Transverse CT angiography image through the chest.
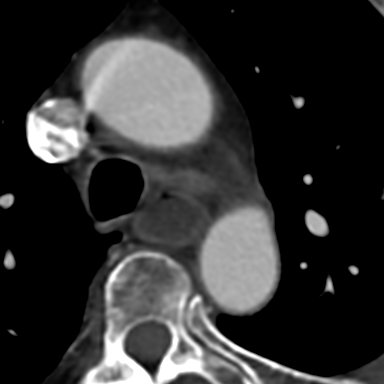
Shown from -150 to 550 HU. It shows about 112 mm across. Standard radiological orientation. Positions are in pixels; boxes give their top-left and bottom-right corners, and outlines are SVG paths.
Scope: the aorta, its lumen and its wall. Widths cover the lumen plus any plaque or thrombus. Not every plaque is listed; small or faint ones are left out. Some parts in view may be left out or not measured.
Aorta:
Ascending aorta x1=83 y1=39 x2=211 y2=146: no aneurysm, dissection or stenosis, short axis about 30 mm (oblique cut).
Descending aorta x1=201 y1=207 x2=276 y2=312: single lumen, without aneurysm or stenosis, short axis about 22 mm (oblique cut). Patent lumen: near 310 HU.
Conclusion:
No aneurysm, dissection or stenosis here.